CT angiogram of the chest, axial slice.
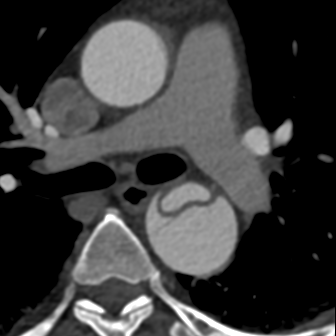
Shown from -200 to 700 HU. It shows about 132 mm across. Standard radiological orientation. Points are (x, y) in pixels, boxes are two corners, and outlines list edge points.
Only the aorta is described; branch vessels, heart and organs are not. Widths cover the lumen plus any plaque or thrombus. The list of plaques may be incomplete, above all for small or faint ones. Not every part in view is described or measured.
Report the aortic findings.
Ascending aorta: (82, 21)-(166, 105)
- finding: no aneurysm, dissection or stenosis
- size: measuring 34 by 33 mm
- patent lumen: about 370 HU
Descending thoracic aorta: (146, 184)-(236, 274)
- finding: dissection, with two lumens
- size: 37 x 34 mm
- true lumen: outline (183, 184) (198, 184) (209, 192) (209, 197) (204, 201) (186, 201) (169, 211) (162, 209) (162, 200), on the anterior side, about 350 HU
- false lumen: (198, 240), near 340 HU
The ascending aorta is spared here and on the rest of the scan: Stanford type B.